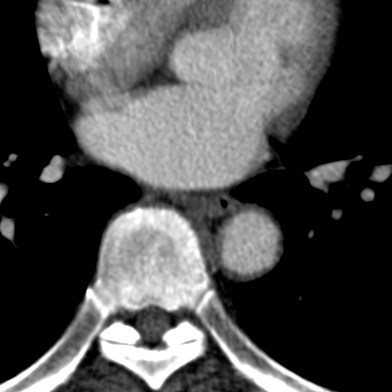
Transverse CT angiography image through the chest.
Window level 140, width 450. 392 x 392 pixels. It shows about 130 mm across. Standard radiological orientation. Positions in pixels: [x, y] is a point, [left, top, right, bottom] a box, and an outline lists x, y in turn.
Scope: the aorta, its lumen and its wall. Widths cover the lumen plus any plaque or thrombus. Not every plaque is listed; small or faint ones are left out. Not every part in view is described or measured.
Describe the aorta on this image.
Descending aorta: [216, 207, 281, 279]
- finding: single lumen, without aneurysm or stenosis
- size: diameter about 23 mm
- patent lumen: outline [241, 213, 255, 213, 275, 229, 271, 262, 259, 270, 231, 269, 222, 256, 226, 230]
- non-calcified wall material: outline [223, 223, 227, 224, 223, 252, 217, 255, 216, 234], on the right side